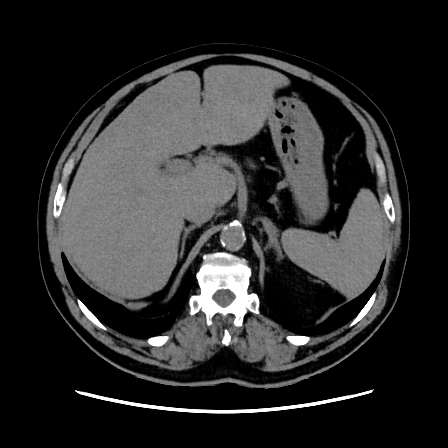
Transverse CT image through the aorta.
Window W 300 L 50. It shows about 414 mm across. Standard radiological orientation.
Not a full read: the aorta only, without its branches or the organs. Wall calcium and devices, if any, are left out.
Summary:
Non-contrast CT. The aortic blood measures about 50 HU. No aortic aneurysm.